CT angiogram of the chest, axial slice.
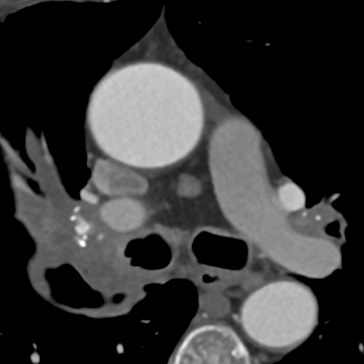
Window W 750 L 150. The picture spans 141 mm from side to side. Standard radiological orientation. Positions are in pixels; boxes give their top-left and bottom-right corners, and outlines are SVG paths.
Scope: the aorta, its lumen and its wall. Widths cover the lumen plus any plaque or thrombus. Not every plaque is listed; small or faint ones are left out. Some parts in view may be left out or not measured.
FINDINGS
Ascending aorta x1=90 y1=64 x2=202 y2=166: mildly dilated, diameter about 42 mm.
Descending aorta x1=242 y1=283 x2=314 y2=345: no aneurysm, dissection or stenosis, measuring 28 by 24 mm. Patent lumen: about 300 HU.
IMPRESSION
Mild dilatation of the ascending aorta.